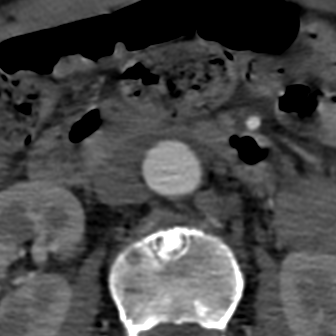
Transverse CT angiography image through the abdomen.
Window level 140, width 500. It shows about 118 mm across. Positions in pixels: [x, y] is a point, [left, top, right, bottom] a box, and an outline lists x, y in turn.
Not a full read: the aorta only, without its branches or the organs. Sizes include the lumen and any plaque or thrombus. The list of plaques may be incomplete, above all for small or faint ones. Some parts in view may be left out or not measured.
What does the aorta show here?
Abdominal aorta: [143, 142, 199, 195]
- finding: single lumen, without aneurysm or stenosis
- size: measuring 20 by 19 mm
- lumen: near 200 HU